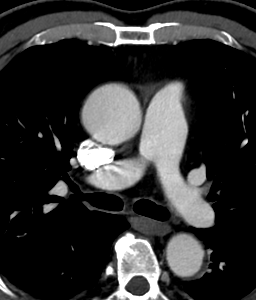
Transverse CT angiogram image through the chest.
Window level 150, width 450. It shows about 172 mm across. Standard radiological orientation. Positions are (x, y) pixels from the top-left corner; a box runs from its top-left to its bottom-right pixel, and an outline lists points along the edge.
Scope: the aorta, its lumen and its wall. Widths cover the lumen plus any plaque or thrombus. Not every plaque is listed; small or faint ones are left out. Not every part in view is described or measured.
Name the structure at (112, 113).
Contrast-filled lumen of the ascending aorta.
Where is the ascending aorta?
Outline (110, 84) (124, 86) (133, 94) (138, 102) (140, 110) (140, 123) (125, 140) (117, 144) (102, 144) (92, 137) (84, 125) (82, 112) (90, 95) (100, 87).
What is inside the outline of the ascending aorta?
Contrast-filled lumen: near 240 HU.
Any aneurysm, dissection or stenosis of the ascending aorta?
Mildly dilated; no dissection or stenosis.
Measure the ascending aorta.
41 x 39 mm.
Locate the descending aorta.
Outline (178, 235) (190, 236) (205, 248) (208, 255) (208, 265) (202, 276) (181, 276) (169, 265) (167, 247) (170, 241).
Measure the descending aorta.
Diameter about 29 mm.
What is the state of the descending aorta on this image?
Single lumen, without aneurysm or stenosis.
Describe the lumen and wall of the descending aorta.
Contrast-filled lumen: about 220 HU. Non-calcified plaque or thrombus: (204, 267), along the left posterior wall.